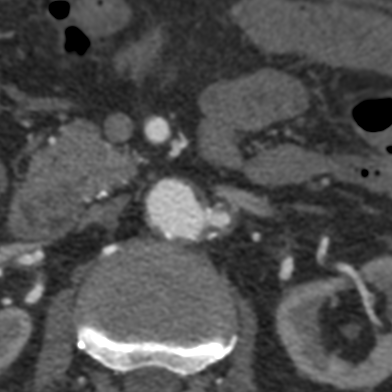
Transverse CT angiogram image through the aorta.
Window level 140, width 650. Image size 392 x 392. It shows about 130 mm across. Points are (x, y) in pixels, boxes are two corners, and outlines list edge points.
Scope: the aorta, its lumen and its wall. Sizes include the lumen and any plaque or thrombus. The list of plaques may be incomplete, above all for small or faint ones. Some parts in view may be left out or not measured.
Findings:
Aorta (148, 175)-(224, 241): single lumen, without aneurysm or stenosis, about 21 mm wide, cut at a slant. Lumen: outline (163, 179) (174, 179) (187, 186) (203, 210) (220, 213) (218, 220) (213, 225) (205, 225) (194, 239) (171, 237) (167, 231) (161, 231) (150, 222) (148, 196), near 280 HU. Non-calcified wall material: outline (193, 187) (212, 203) (211, 207) (200, 205) (194, 198), on the left anterior side, near 40 HU.
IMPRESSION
No aneurysm, dissection or stenosis here. Non-calcified plaque or thrombus.